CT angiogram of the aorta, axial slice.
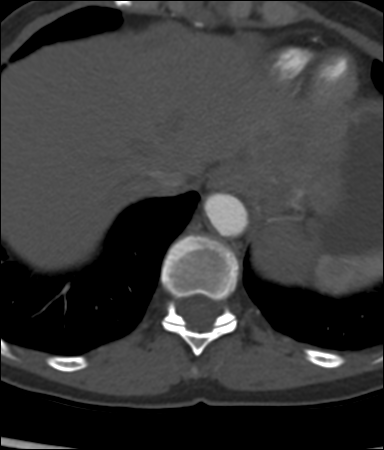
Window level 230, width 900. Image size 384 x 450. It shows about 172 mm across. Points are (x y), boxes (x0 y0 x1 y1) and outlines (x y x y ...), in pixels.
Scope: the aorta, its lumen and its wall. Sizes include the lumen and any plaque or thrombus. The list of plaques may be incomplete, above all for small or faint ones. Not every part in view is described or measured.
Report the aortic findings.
Aorta: outline (216 194 230 195 242 204 246 213 246 224 239 233 217 234 209 229 206 223 206 201)
- finding: single lumen, without aneurysm or stenosis
- size: about 19 mm across
- lumen: near 380 HU